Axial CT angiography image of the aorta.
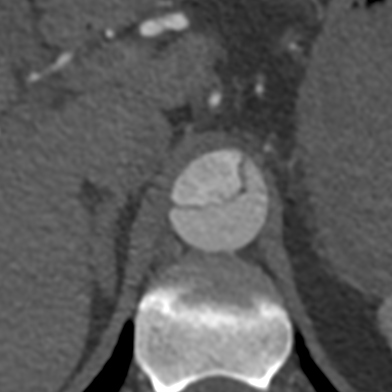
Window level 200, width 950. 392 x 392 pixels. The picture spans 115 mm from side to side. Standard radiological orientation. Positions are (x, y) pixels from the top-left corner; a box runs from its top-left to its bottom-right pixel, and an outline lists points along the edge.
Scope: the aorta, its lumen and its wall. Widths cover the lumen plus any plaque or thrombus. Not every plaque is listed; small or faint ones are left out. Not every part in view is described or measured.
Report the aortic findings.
Aorta outline (212, 152) (234, 152) (259, 175) (264, 187) (264, 220) (243, 244) (231, 249) (204, 249) (188, 242) (171, 221) (176, 181) (194, 161): dissected, with a true and a false lumen, diameter about 28 mm. True lumen: outline (212, 152) (234, 152) (240, 158) (236, 164) (239, 181) (209, 205) (176, 203) (176, 181) (194, 161), along the right anterior wall, about 300 HU. False lumen: outline (248, 166) (261, 179) (261, 187) (255, 189) (264, 195) (260, 203) (264, 214) (255, 220) (257, 230) (243, 244) (201, 244) (176, 226) (171, 218) (175, 210) (197, 213) (210, 205) (231, 204) (245, 195) (249, 191), along the left posterior wall, near 270 HU.